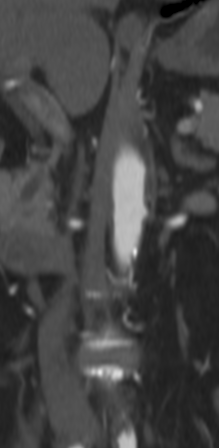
Coronal CT angiography reformat of the abdominal aorta.
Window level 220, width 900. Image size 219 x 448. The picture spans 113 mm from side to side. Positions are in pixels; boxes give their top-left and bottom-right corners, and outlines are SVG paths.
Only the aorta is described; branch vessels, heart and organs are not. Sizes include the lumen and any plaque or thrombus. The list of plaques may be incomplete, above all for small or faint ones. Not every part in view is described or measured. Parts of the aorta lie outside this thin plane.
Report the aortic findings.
Abdominal aorta: outline M124 144H134L145 168L142 203L146 213L140 224L144 232L137 241L136 254L128 261L132 274L117 268L122 263L115 241L108 237L115 227L112 186L116 154Z
- finding: no aneurysm, dissection or stenosis
- size: only partly in this plane
- calcified plaque: (x=134, y=251)